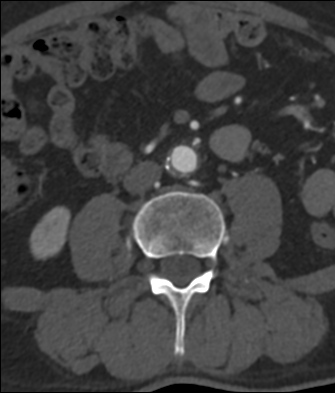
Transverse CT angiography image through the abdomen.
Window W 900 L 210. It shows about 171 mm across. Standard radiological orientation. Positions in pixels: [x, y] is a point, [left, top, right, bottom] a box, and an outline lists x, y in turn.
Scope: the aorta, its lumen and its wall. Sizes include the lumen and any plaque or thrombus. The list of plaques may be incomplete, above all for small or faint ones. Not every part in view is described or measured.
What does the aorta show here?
Abdominal aorta [165, 147, 195, 176]: no aneurysm, dissection or stenosis, diameter about 16 mm. Contrast-filled lumen: [184, 159], about 370 HU.